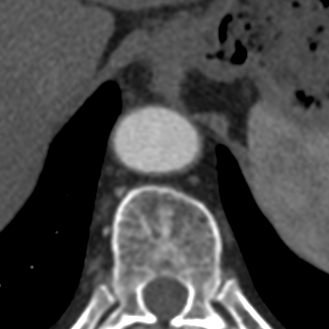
Transverse CT angiogram image through the aorta.
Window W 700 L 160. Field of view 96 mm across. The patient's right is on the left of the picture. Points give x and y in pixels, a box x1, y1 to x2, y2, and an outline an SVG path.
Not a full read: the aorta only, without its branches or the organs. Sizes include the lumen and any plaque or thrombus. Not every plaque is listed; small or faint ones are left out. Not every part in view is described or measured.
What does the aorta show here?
Aorta: outline M142 110H166L189 124L196 138V150L184 164L165 171H145L131 166L121 156L116 149V134L128 117Z
- finding: no aneurysm, dissection or stenosis
- size: short axis about 18 mm (oblique cut)
- contrast-filled lumen: near 300 HU